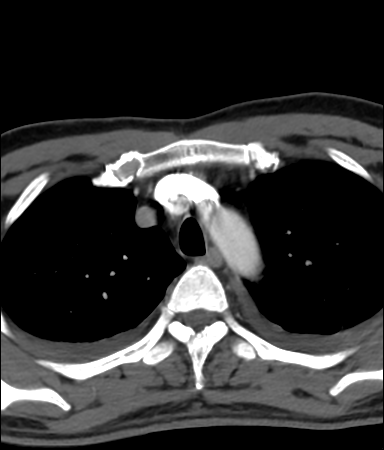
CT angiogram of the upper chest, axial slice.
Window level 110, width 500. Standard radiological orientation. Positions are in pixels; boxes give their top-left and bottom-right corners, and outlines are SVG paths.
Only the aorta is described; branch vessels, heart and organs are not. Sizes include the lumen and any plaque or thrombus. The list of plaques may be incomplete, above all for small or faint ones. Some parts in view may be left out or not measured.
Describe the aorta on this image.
Aortic arch outline M214 203L239 216L251 233L257 257L252 263L251 270L247 273L240 270L236 272L228 264L201 219L203 215H207L212 210Z: no aneurysm, dissection or stenosis.